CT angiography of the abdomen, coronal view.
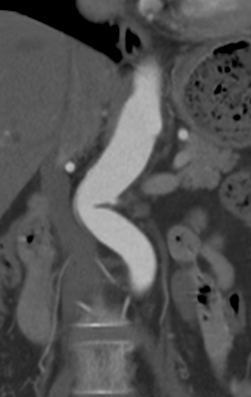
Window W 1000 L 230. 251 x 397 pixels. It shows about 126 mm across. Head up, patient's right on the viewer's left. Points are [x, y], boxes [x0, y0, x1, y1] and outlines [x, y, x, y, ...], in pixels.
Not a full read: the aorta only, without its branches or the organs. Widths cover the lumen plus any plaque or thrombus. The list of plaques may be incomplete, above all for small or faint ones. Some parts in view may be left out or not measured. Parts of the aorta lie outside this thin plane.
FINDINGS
Aorta from the diaphragm to the abdominal part outline [141, 69, 156, 71, 160, 128, 138, 174, 115, 200, 95, 204, 96, 209, 114, 211, 132, 224, 152, 249, 152, 278, 145, 288, 134, 288, 127, 262, 88, 228, 78, 212, 77, 197, 88, 171, 110, 145, 134, 93, 136, 85, 126, 82, 136, 77, 129, 74]: single lumen, without aneurysm or stenosis, up to about 20 mm wide on this picture. Non-calcified wall material: [131, 81], about 60 HU.
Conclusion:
No aneurysm, dissection or stenosis here. Atherosclerosis, with non-calcified plaque or thrombus.